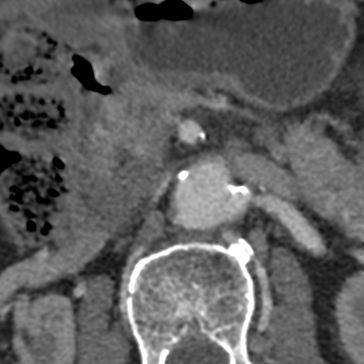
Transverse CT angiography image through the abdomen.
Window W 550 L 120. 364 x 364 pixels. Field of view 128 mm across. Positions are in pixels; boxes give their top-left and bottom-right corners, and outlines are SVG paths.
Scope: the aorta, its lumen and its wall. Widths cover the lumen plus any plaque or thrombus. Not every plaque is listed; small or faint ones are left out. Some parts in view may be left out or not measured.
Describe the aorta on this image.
Abdominal aorta x1=176 y1=162 x2=244 y2=228: no aneurysm, dissection or stenosis, measuring 24 by 23 mm. Wall calcification: (x=183, y=174), along the right anterior wall; (x=242, y=189), on the left side.